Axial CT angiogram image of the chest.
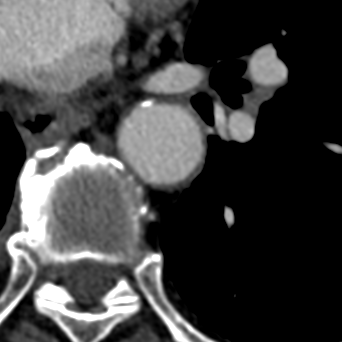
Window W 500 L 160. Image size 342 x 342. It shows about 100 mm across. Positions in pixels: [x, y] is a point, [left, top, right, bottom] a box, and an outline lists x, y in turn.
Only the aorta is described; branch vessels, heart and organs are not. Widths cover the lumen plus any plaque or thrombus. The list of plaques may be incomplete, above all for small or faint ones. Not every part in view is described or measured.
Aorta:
Descending aorta [119, 97, 205, 186]: not aneurysmal, dissected or narrowed, 27 x 25 mm.
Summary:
No aneurysm, dissection or stenosis here.